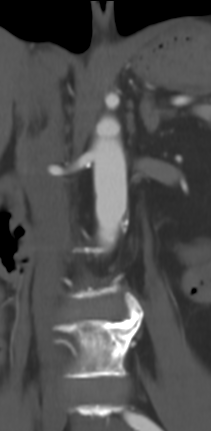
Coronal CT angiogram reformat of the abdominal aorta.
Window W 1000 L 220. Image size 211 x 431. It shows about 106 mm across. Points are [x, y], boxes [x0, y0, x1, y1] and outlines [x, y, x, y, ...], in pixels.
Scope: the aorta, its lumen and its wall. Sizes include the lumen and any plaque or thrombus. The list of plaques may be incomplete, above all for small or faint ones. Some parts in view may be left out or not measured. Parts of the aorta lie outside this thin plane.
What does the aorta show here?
Abdominal aorta outline [102, 118, 112, 118, 119, 128, 116, 138, 119, 140, 125, 159, 126, 208, 130, 211, 128, 223, 124, 230, 115, 236, 110, 248, 93, 243, 100, 241, 97, 238, 98, 222, 93, 213, 97, 198, 92, 164, 93, 145, 97, 138, 96, 127]: single lumen, without aneurysm or stenosis, only partly in this plane. Non-calcified wall material: [127, 213], about 100 HU.